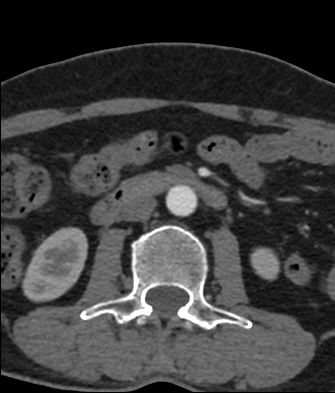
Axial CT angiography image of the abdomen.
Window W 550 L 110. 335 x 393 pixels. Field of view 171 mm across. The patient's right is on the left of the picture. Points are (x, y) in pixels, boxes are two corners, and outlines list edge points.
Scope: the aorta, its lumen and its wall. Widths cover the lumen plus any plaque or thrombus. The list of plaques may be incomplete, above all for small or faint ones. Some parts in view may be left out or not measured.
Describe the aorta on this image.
Abdominal aorta outline (177, 186) (186, 186) (194, 194) (195, 205) (187, 214) (176, 214) (168, 206) (169, 191): not aneurysmal, dissected or narrowed, diameter about 15 mm. Lumen: near 260 HU.